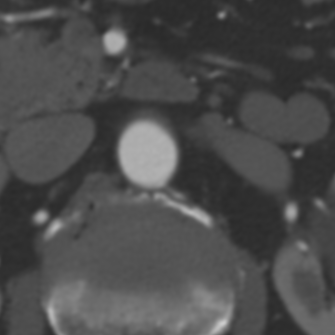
CT angiogram of the abdomen, axial slice.
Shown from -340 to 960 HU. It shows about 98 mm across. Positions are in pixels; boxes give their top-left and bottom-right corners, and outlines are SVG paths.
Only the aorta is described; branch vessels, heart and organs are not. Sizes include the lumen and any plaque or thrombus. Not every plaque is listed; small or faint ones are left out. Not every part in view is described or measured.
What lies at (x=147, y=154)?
Contrast-filled lumen of the abdominal aorta.
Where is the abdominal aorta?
x1=118 y1=120 x2=177 y2=188.
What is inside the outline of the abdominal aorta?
Contrast-filled lumen: about 540 HU.
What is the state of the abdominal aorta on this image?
Single lumen, without aneurysm or stenosis.
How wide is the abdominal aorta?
21 x 18 mm.